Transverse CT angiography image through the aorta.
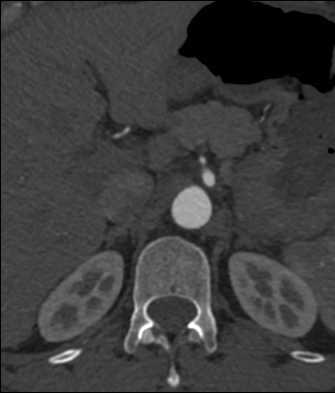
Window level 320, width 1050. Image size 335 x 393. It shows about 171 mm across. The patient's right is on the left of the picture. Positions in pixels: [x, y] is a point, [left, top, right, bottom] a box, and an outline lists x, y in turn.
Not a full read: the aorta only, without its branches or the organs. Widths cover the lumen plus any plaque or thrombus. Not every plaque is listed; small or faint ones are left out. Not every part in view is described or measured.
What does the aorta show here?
Aorta [172, 187, 211, 227]: no aneurysm, dissection or stenosis, 22 x 20 mm. Contrast-filled lumen: near 470 HU.